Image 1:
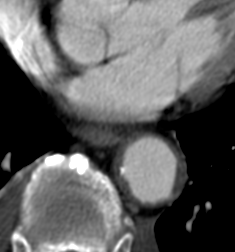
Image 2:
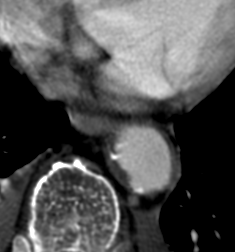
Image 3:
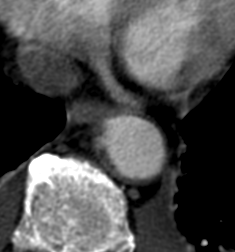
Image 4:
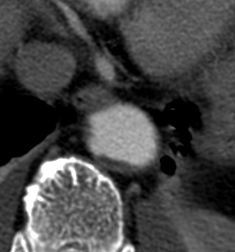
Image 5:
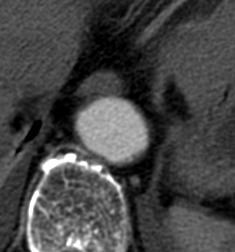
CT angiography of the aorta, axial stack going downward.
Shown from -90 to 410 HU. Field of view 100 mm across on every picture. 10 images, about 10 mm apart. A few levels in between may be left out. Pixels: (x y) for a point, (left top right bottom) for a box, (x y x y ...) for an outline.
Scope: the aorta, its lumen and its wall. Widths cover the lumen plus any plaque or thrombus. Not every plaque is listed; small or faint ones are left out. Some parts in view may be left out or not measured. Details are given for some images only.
Image 2. Descending aorta outline (127 128 150 128 165 143 169 153 169 178 161 188 145 191 135 191 132 188 132 177 114 156 119 137): single lumen, without aneurysm or stenosis, short axis about 22 mm (oblique cut). Calcified plaque: (140 190), on the posterior side.
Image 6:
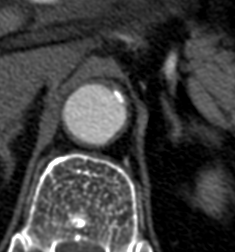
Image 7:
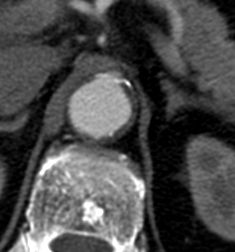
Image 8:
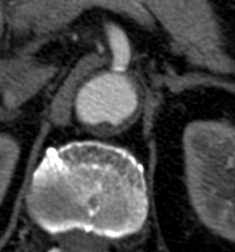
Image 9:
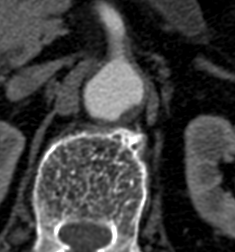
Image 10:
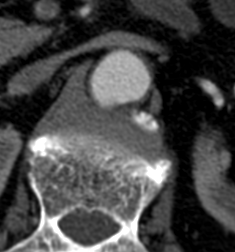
Image 7. Aorta outline (97 74 112 74 129 104 128 118 112 134 101 136 79 130 70 117 72 96 90 83): no aneurysm, dissection or stenosis, diameter about 25 mm.
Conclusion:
No aneurysm, dissection or stenosis on these images. Calcified plaque.